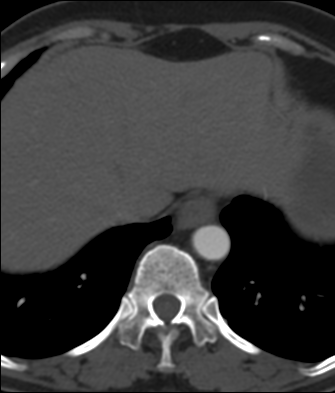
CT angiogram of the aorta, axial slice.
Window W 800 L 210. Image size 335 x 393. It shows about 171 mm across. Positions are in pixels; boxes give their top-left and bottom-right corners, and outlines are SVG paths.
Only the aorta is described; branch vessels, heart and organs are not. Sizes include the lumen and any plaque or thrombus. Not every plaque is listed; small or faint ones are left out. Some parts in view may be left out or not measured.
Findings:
Aorta outline M207 227L218 228L227 237V248L219 257H207L195 245V236L202 228Z: unremarkable, diameter about 17 mm.
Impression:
Normal aorta here.